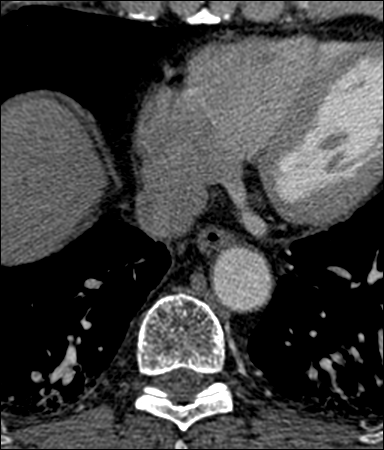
CT angiography of the chest, axial slice.
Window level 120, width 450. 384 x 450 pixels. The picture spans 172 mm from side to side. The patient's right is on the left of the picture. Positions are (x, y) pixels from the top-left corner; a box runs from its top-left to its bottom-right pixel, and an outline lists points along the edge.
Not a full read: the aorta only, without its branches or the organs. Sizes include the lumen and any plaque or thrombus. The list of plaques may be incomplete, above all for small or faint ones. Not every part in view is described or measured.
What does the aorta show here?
Descending aorta: (215, 248)-(269, 309)
- finding: not aneurysmal, dissected or narrowed
- size: measuring 29 by 25 mm
- patent lumen: near 170 HU